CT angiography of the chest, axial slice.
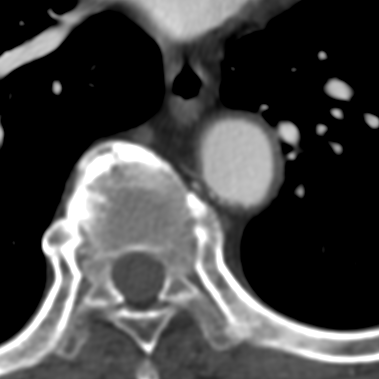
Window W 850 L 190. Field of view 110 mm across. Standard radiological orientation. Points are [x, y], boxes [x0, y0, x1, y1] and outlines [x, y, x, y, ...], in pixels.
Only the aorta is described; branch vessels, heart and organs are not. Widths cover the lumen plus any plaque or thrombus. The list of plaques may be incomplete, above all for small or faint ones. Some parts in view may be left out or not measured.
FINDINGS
Descending thoracic aorta [198, 114, 280, 207]: no aneurysm, dissection or stenosis, about 24 mm wide, cut at a slant. Patent lumen: outline [222, 123, 247, 123, 266, 140, 270, 175, 261, 198, 253, 203, 223, 196, 207, 182, 207, 135]. Non-calcified plaque or thrombus: [275, 155], on the left side, near 100 HU.
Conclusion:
No aneurysm, dissection or stenosis here. Atherosclerosis, with non-calcified plaque or thrombus.